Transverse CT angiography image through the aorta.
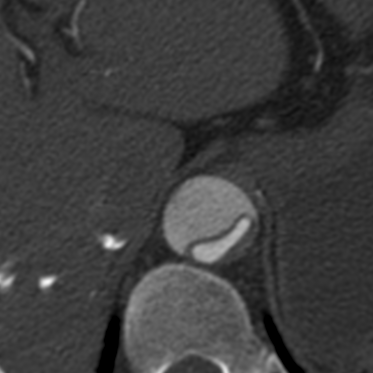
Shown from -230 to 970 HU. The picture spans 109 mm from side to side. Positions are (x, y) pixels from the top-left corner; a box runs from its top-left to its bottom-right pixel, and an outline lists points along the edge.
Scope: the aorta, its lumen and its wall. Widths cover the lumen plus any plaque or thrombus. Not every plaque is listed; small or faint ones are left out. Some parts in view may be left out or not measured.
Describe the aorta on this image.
Aorta: (163, 177)-(256, 263)
- finding: dissected, with a true and a false lumen
- size: measuring 27 by 25 mm
- true lumen: outline (243, 216) (251, 218) (249, 230) (242, 242) (237, 242) (218, 261) (198, 263) (188, 255) (193, 243) (218, 239), along the left posterior wall
- false lumen: outline (193, 177) (232, 181) (242, 188) (256, 217) (241, 215) (221, 233) (195, 240) (184, 254) (177, 254) (163, 235) (163, 211) (179, 186), near 360 HU